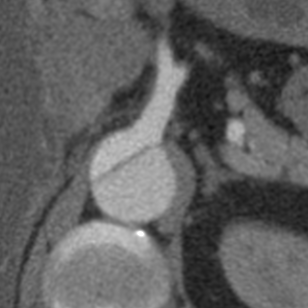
Axial CT angiogram image of the aorta.
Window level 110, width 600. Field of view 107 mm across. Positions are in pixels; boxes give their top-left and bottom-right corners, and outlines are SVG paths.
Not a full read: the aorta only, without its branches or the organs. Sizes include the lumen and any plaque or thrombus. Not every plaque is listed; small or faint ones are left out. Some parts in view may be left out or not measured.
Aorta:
Aorta x1=91 y1=131 x2=173 y2=218: dissection, 32 x 28 mm. True lumen: outline M128 131L150 139L151 144L144 145L92 178L91 164L101 144L109 142L116 133Z, along the right anterior wall, about 230 HU. False lumen: outline M153 148L165 154L172 173V181L167 184L172 185L173 193L167 200V207L150 218L109 215L99 205L93 185Z, along the left posterior wall, near 200 HU.
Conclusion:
Dissection of the aorta.